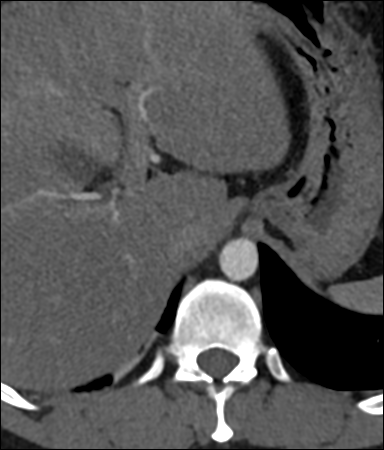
Transverse CT angiogram image through the aorta.
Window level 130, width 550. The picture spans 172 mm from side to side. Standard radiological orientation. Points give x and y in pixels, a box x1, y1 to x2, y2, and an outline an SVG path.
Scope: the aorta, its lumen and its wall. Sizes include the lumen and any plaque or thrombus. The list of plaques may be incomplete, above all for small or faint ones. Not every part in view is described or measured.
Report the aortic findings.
Aorta: x1=219 y1=239 x2=257 y2=279
- finding: normal
- size: measuring 19 by 17 mm